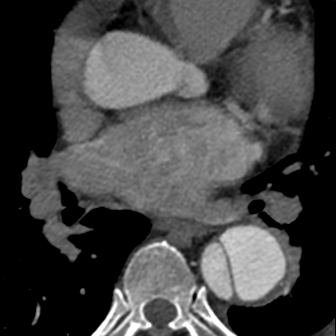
Transverse CT angiography image through the chest.
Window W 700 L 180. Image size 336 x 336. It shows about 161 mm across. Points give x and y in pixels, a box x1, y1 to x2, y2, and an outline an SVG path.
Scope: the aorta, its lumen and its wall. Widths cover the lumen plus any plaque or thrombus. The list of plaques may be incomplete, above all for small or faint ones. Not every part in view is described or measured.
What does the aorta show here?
Proximal ascending aorta: outline M109 33H130L143 37L169 51L182 63H191L202 74L203 91L198 95H183L171 90L158 97L125 106L97 104L85 92V67L89 53Z
- finding: not aneurysmal, dissected or narrowed
- size: seen along its length, about 34 mm in width
Descending aorta: outline M249 224H258L272 232L289 262V269L258 300L243 301L237 297H218L215 294L214 285L201 268V264L210 246L228 228Z
- finding: dissected and aneurysmal
- size: measuring 40 by 36 mm
- true lumen: outline M214 242H222L230 258V277L234 280L236 288L230 298L217 296L218 292L214 285L201 268Z, along the right wall, near 330 HU
- false lumen: outline M249 224L268 229L287 259L285 274L263 297L242 298L239 295L235 286L231 258L221 240V235L228 228Z, along the left wall, about 340 HU
The ascending aorta is spared here and on the rest of the scan: Stanford type B.